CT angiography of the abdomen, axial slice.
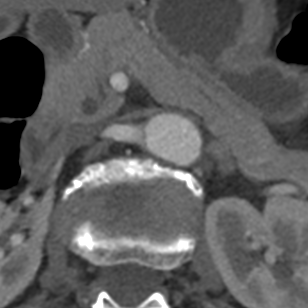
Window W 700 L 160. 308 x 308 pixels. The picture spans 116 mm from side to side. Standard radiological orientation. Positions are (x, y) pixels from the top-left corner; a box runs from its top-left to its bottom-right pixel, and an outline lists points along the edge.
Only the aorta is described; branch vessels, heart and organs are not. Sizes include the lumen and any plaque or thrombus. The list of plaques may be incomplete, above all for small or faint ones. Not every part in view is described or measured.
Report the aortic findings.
[{"segment": "abdominal aorta", "location": "(147, 116)-(198, 163)", "finding": "no aneurysm, dissection or stenosis", "size": "about 16 mm wide, cut at a slant"}]